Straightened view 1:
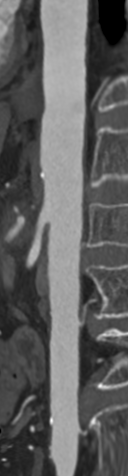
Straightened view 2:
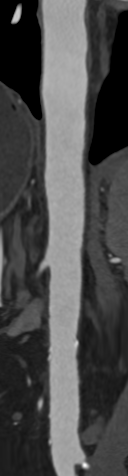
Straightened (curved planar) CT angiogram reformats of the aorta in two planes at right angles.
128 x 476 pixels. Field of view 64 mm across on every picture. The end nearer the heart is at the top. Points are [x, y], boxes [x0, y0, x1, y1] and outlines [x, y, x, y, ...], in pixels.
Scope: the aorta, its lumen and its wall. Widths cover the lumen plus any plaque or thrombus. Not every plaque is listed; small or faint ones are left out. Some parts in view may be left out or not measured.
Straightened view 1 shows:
[{"segment": "aorta from the descending thoracic part to the abdominal part", "location": "[39, 0, 87, 475]", "finding": "single lumen, without aneurysm or stenosis", "size": "greatest width here about 21 mm", "calcified plaque": "[42, 175]; [51, 420]"}]
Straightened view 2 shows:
[{"segment": "aorta from the descending thoracic part to the abdominal part", "location": "[42, 0, 86, 475]", "finding": "not aneurysmal, dissected or narrowed", "size": "up to about 22 mm wide on this picture", "calcified plaque": "[75, 344]"}]
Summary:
No aneurysm, dissection or stenosis here. Atherosclerosis, with aortic wall calcification.